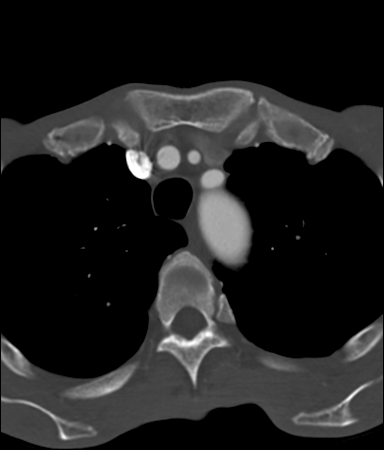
Transverse CT angiogram image through the upper chest.
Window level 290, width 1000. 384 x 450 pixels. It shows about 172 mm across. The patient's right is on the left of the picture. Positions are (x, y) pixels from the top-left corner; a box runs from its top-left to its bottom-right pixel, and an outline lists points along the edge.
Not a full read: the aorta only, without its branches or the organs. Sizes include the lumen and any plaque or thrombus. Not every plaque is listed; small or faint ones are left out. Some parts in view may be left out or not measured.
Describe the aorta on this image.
Aortic arch outline (206, 177) (215, 177) (218, 180) (218, 189) (245, 215) (246, 245) (236, 260) (219, 257) (201, 228) (200, 202) (206, 192) (203, 187): single lumen, without aneurysm or stenosis, cut lengthwise, about 20 mm wide.